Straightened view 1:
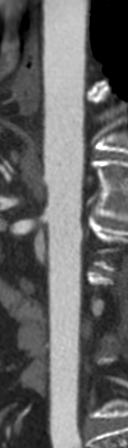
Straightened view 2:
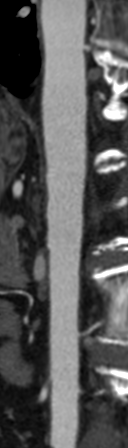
CT angiogram: the aorta straightened along its center line, two perpendicular views.
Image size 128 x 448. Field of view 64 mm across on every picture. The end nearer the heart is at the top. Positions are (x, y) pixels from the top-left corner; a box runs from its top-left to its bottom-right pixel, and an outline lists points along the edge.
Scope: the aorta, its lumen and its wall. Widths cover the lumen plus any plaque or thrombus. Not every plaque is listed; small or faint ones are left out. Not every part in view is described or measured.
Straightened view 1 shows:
Aorta from the descending thoracic part to the abdominal part (44, 0)-(85, 447): not aneurysmal, dissected or narrowed, greatest width here about 20 mm.
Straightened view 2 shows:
Aorta from the descending thoracic part to the abdominal part (41, 0)-(85, 447): not aneurysmal, dissected or narrowed, greatest width here about 22 mm.
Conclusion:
No aneurysm, dissection or stenosis here.